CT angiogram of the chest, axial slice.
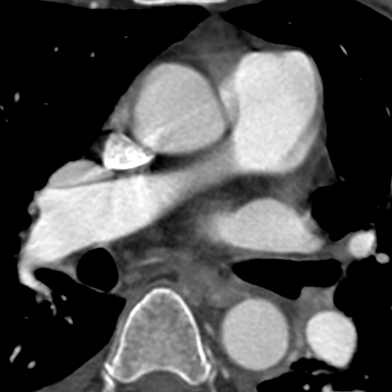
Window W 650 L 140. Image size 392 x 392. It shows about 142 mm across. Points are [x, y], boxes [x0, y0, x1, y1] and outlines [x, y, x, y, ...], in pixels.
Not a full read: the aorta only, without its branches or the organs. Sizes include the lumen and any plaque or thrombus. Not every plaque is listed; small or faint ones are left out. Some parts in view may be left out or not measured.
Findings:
Proximal ascending aorta outline [160, 65, 185, 67, 205, 82, 222, 119, 222, 132, 214, 140, 192, 149, 155, 149, 142, 144, 136, 128, 136, 104, 149, 76]: single lumen, without aneurysm or stenosis, diameter about 32 mm.
Descending aorta outline [246, 300, 268, 302, 285, 323, 287, 347, 274, 364, 264, 368, 248, 368, 240, 364, 223, 343, 223, 325, 227, 315]: no aneurysm, dissection or stenosis, about 24 mm across.
Conclusion:
No aneurysm, dissection or stenosis here.